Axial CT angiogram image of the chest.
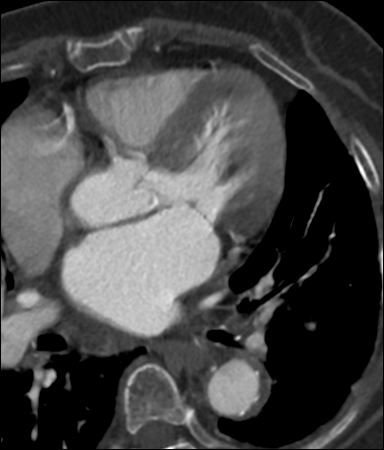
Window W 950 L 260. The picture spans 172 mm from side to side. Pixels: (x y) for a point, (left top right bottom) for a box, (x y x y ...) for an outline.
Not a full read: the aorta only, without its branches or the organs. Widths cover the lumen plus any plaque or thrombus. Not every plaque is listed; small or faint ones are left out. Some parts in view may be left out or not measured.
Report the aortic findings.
Descending thoracic aorta: (203 357 270 419)
- finding: not aneurysmal, dissected or narrowed
- size: measuring 30 by 28 mm
- patent lumen: (232 388)
- non-calcified wall material: outline (252 362 256 362 267 373 270 389 267 400 260 410 250 417 245 417 251 406 258 401 263 375 262 371 254 368), along the left wall, about 40 HU